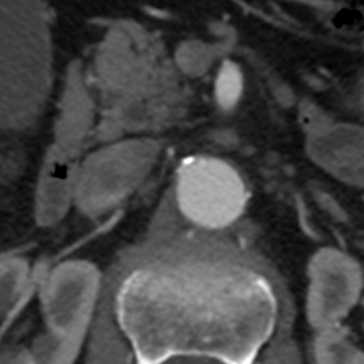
CT angiography of the aorta, axial slice.
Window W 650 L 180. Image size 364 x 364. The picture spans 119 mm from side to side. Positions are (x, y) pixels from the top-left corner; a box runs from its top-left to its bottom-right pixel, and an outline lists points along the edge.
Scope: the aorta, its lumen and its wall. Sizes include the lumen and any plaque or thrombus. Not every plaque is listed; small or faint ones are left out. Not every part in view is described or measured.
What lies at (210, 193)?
Patent lumen of the aorta.
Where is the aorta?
(176, 157)-(247, 230).
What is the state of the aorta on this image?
No aneurysm, dissection or stenosis.
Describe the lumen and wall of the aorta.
Patent lumen: near 280 HU.
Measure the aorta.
Diameter about 24 mm.